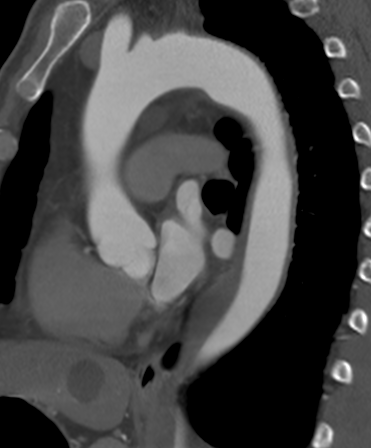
CT angiogram, oblique sagittal view along the aortic arch.
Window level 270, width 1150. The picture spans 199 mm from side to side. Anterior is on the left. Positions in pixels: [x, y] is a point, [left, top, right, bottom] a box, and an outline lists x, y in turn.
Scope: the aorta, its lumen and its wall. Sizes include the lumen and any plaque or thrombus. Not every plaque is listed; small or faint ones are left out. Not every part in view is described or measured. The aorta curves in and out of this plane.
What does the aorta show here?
Aorta from the ascending part to the descending thoracic part [83, 34, 291, 299]: no aneurysm, dissection or stenosis, up to about 33 mm wide on this picture. Non-calcified wall material: [239, 263], near 40 HU.
Descending aorta outline [231, 269, 270, 300, 234, 343, 205, 358, 202, 357, 203, 344, 190, 342, 190, 324, 200, 301, 211, 294, 210, 290, 214, 290, 219, 281, 231, 273]: dissected segment, up to about 28 mm wide on this picture. True lumen: outline [242, 278, 257, 288, 258, 292, 265, 295, 269, 301, 249, 328, 234, 343, 208, 357, 206, 355, 203, 357, 202, 347, 224, 320, 240, 289], about 400 HU. Non-calcified wall material: [212, 311].